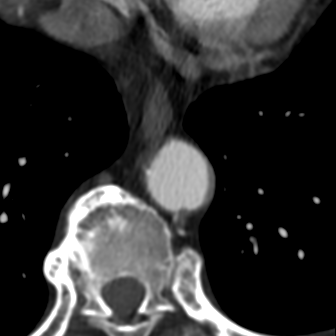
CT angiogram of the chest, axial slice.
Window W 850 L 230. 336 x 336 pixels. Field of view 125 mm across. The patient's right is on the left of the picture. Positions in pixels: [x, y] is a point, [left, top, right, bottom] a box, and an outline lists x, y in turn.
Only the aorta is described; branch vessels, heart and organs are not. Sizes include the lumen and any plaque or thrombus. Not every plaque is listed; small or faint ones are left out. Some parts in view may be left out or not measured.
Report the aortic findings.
[{"segment": "descending thoracic aorta", "location": "outline [168, 138, 187, 142, 204, 162, 204, 196, 194, 208, 168, 208, 149, 188, 145, 171, 147, 155, 158, 142]", "finding": "not aneurysmal, dissected or narrowed", "size": "28 x 22 mm", "contrast-filled lumen": "about 410 HU", "non-calcified wall material": "outline [167, 139, 169, 145, 162, 148, 151, 168, 146, 169, 149, 151, 158, 142], on the right anterior side"}]